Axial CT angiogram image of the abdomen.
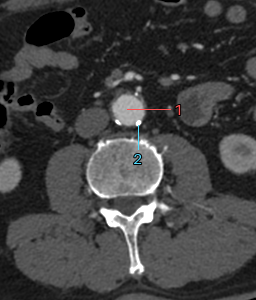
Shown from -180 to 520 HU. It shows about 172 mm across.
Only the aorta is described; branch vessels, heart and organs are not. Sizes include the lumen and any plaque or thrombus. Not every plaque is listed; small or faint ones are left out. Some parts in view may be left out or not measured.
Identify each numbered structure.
1. Lumen of the abdominal aorta.
2. Calcified plaque in the abdominal aorta.
No aneurysm, dissection or stenosis here. Atherosclerosis, with calcified plaque.